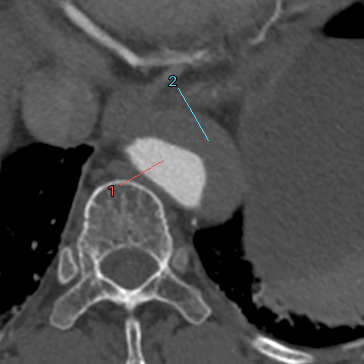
Axial CT angiography image of the aorta.
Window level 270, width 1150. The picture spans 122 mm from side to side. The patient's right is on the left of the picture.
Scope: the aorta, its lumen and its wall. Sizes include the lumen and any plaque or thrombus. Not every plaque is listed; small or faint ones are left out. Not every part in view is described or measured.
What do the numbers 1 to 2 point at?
1. True lumen of the aorta.
2. False lumen of the aorta.
Dissection of the aorta.